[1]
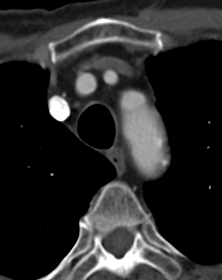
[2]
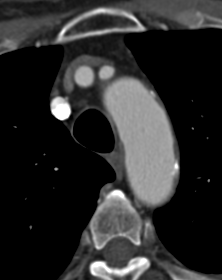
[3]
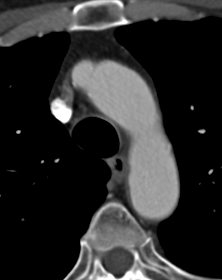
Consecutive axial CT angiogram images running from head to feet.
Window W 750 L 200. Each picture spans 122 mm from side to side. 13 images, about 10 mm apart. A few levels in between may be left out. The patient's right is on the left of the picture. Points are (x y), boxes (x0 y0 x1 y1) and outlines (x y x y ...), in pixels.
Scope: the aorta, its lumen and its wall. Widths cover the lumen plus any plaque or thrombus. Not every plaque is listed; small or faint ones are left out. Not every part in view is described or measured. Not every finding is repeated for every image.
Image 1. Aortic arch (123 91 168 175): no aneurysm, dissection or stenosis, cut lengthwise, about 20 mm wide. Non-calcified wall material: (160 170); (165 147).
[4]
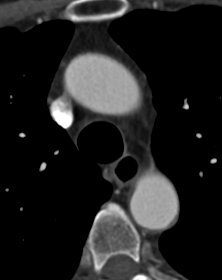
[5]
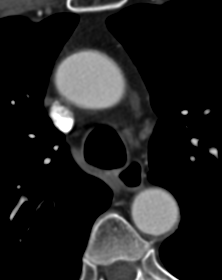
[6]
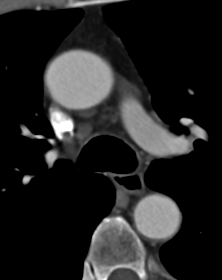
Image 4. Ascending aorta (65 54 139 113): no aneurysm, dissection or stenosis, about 30 mm wide, cut at a slant. Descending aorta (129 172 178 231): no aneurysm, dissection or stenosis, short axis about 27 mm (oblique cut).
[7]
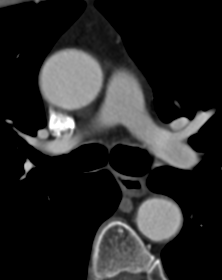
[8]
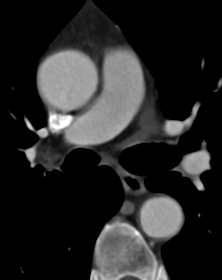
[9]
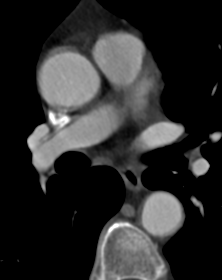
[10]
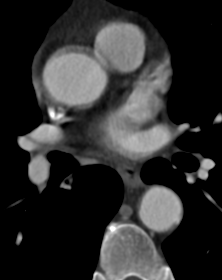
Image 8. Ascending aorta (38 50 98 110): single lumen, without aneurysm or stenosis, about 34 mm across. Descending aorta (140 197 182 238): single lumen, without aneurysm or stenosis, measuring 24 by 23 mm.
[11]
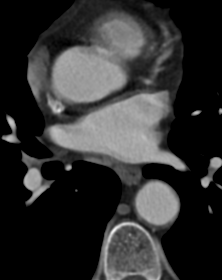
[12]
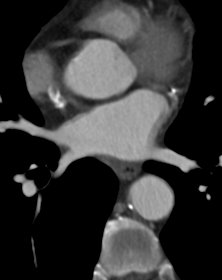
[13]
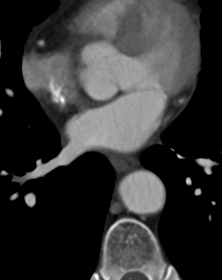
Image 11. Proximal ascending aorta (51 43 126 103): no aneurysm, dissection or stenosis, short axis about 32 mm (oblique cut). Descending aorta (135 181 178 227): single lumen, without aneurysm or stenosis, about 25 mm across.
Conclusion:
Borderline calibre of the ascending aorta, seen from images 6 to 7. No dissection or stenosis on these images. Atherosclerosis, with calcified plaque and non-calcified plaque or thrombus.